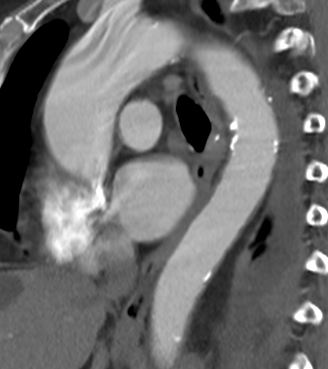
CT angiography, oblique sagittal view along the aortic arch.
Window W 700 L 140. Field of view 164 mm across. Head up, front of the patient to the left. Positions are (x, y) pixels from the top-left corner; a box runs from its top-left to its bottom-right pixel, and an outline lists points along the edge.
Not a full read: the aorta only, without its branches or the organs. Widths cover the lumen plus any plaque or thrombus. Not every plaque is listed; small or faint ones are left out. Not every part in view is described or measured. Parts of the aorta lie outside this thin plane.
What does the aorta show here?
Aorta from the ascending part to the arch outline (103, 7) (139, 7) (136, 13) (142, 17) (172, 23) (184, 44) (180, 58) (151, 72) (123, 98) (104, 166) (111, 168) (97, 180) (71, 174) (54, 158) (46, 138) (44, 108) (61, 63): borderline calibre in the ascending part; not dissected or narrowed, up to about 37 mm wide on this picture.
Aorta from the arch to the diaphragm outline (222, 42) (256, 60) (253, 68) (264, 77) (263, 93) (278, 130) (275, 176) (195, 297) (174, 359) (161, 366) (151, 343) (155, 288) (190, 223) (215, 194) (231, 154) (229, 115) (194, 58) (194, 46) (225, 47): single lumen, without dissection or stenosis; this cut does not show the true width, cut off-center by this plane. Non-calcified plaque or thrombus: (248, 60); (262, 81). Wall calcification: (177, 338); (207, 276); (233, 125); (234, 139).